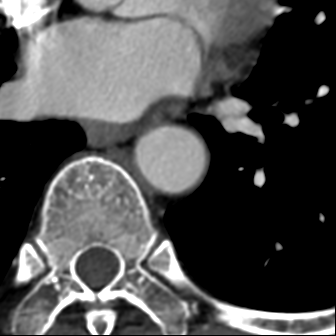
CT angiography of the chest, axial slice.
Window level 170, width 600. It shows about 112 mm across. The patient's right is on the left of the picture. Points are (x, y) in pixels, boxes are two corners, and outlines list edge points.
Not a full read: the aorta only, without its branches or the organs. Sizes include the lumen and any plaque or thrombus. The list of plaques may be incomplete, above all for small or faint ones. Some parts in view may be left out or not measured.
Findings:
Descending thoracic aorta (137, 127)-(202, 190): no aneurysm, dissection or stenosis, about 22 mm across.
IMPRESSION
No aneurysm, dissection or stenosis here.